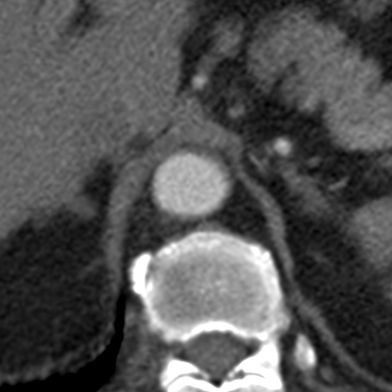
CT angiogram of the aorta, axial slice.
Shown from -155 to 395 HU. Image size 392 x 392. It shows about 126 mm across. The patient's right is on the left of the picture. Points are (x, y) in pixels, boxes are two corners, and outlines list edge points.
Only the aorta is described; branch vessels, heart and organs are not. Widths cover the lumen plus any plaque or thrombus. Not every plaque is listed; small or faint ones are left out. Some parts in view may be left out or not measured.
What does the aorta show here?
Aorta outline (185, 147) (211, 149) (227, 170) (223, 198) (204, 215) (170, 212) (153, 193) (158, 168): single lumen, without aneurysm or stenosis, diameter about 23 mm. Lumen: about 220 HU. Non-calcified wall material: (208, 154), on the left anterior side.